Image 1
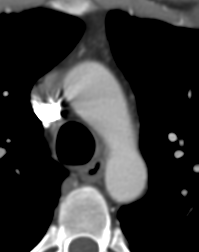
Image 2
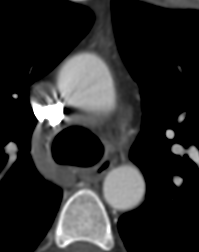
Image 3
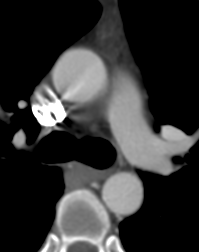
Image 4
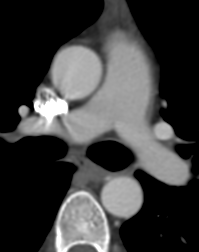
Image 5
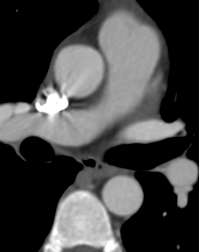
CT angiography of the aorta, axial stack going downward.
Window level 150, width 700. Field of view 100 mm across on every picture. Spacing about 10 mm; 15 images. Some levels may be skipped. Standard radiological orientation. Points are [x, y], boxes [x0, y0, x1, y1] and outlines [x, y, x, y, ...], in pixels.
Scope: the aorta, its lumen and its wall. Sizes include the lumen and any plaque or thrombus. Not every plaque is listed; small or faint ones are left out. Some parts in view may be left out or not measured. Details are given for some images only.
Image 1. Aortic arch outline [83, 63, 97, 63, 104, 67, 111, 74, 123, 95, 133, 140, 145, 171, 143, 188, 132, 199, 117, 200, 110, 195, 105, 180, 109, 147, 105, 139, 76, 111, 65, 96, 65, 77, 73, 68]: unremarkable, seen along its length, about 24 mm in width.
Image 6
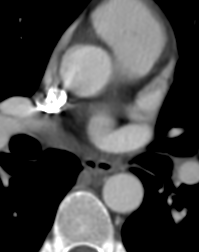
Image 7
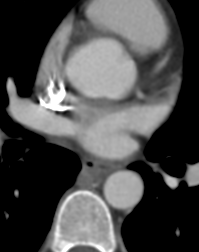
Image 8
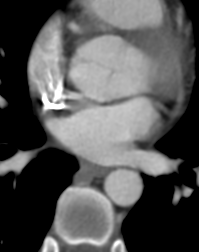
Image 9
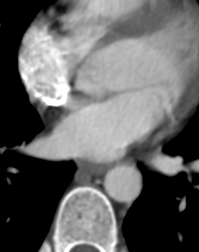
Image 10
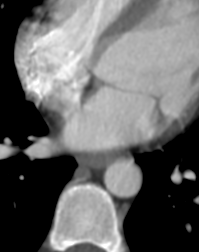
Image 6. Proximal ascending aorta outline [76, 45, 91, 45, 100, 48, 111, 61, 112, 72, 108, 80, 93, 94, 80, 95, 73, 88, 64, 86, 61, 76, 62, 59, 66, 52]: normal, diameter about 26 mm. Descending thoracic aorta outline [120, 173, 134, 177, 141, 187, 139, 204, 128, 211, 113, 210, 104, 199, 105, 181]: unremarkable, about 20 mm across.
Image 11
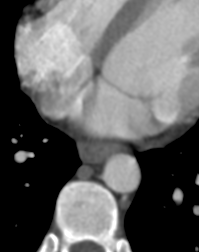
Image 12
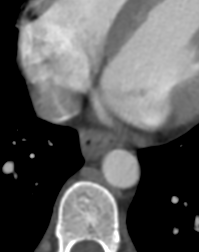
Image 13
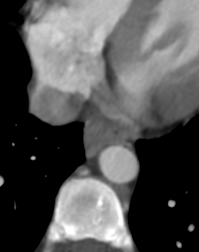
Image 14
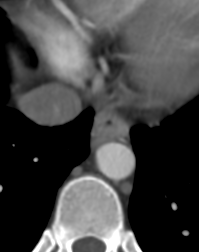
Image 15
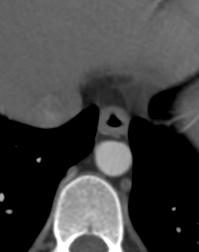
Image 12. Descending thoracic aorta outline [115, 149, 128, 152, 136, 160, 137, 178, 129, 186, 113, 186, 106, 180, 102, 171, 106, 155]: unremarkable, diameter about 19 mm.
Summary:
Normal aorta on these images.